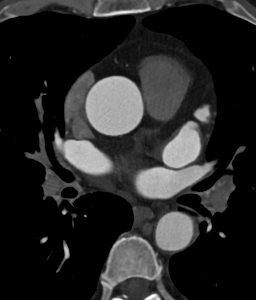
Axial CT angiogram image of the chest.
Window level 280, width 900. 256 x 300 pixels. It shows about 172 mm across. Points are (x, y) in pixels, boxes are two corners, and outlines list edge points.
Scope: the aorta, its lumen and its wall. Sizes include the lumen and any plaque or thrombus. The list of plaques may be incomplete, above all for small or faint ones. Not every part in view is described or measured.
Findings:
Ascending aorta (86, 77)-(142, 134): borderline calibre; not dissected or narrowed, diameter about 39 mm.
Descending aorta (155, 212)-(193, 250): single lumen, without aneurysm or stenosis, 29 x 25 mm.
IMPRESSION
Borderline calibre of the ascending aorta.